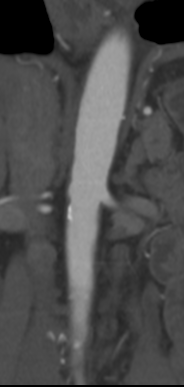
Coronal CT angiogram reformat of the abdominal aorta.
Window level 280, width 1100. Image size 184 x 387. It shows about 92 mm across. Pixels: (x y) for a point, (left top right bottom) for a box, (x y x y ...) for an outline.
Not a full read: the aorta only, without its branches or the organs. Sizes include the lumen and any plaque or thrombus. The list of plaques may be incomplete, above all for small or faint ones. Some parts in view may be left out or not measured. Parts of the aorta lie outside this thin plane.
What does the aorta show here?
Aorta from the diaphragm to the abdominal part outline (113 35 124 37 127 42 126 93 106 174 107 198 99 202 95 218 85 318 83 324 78 324 70 285 67 218 76 127 95 57): not aneurysmal, dissected or narrowed, greatest width here about 21 mm. Calcified plaque: (70 217).